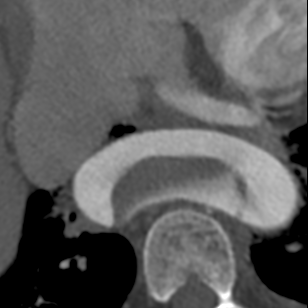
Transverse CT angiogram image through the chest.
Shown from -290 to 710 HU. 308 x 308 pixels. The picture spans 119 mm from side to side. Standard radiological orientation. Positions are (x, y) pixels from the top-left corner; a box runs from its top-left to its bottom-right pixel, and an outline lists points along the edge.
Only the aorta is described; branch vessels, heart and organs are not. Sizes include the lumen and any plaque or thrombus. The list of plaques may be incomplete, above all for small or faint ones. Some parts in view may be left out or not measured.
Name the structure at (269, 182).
False lumen of the descending thoracic aorta.
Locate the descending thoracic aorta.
Outline (175, 128) (218, 131) (242, 138) (270, 152) (293, 176) (297, 186) (297, 204) (291, 217) (282, 226) (261, 229) (216, 208) (184, 198) (152, 203) (140, 208) (128, 219) (116, 220) (111, 226) (104, 226) (86, 217) (72, 194) (78, 166) (87, 157) (121, 138) (144, 131).
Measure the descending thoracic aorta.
Cut lengthwise, about 29 mm wide.
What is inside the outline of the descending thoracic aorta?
True lumen: outline (230, 170) (239, 175) (234, 180) (241, 196) (246, 196) (247, 186) (252, 193) (252, 206) (244, 222) (222, 210) (184, 198) (152, 203) (139, 208) (129, 218) (125, 216) (126, 210) (136, 201) (156, 194) (163, 187) (184, 187) (187, 182) (211, 180). False lumen: (269, 182), about 380 HU. Non-calcified wall material: outline (149, 157) (209, 157) (220, 161) (227, 170) (211, 179) (163, 186) (156, 193) (136, 200) (125, 210) (123, 219) (115, 219) (112, 191) (116, 183) (137, 162).
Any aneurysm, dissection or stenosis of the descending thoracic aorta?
Dissection.